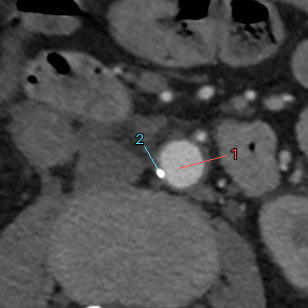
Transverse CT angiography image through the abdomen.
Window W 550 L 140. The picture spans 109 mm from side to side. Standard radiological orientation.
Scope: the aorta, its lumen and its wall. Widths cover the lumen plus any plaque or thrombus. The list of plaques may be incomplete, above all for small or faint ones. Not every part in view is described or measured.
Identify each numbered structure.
1. Contrast-filled lumen of the abdominal aorta.
2. Wall calcification in the abdominal aorta.
No aneurysm, dissection or stenosis here. Atherosclerosis, with calcified plaque.